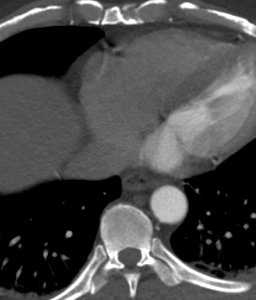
Transverse CT angiography image through the chest.
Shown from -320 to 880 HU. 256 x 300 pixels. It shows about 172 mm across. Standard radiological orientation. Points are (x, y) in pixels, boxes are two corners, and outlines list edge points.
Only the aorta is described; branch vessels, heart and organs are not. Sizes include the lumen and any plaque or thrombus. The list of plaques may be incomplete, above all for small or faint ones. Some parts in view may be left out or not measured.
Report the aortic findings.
Descending thoracic aorta (151, 186)-(186, 223): normal, about 25 mm across.